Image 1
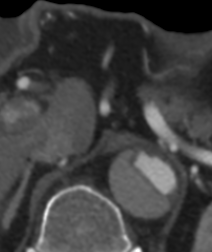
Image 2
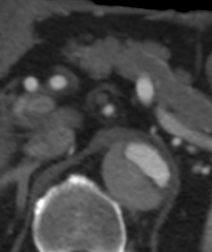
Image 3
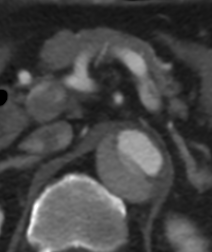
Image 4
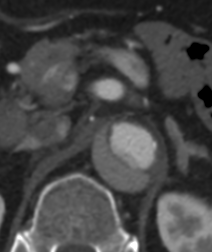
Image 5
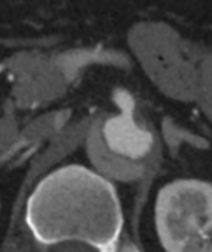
Consecutive axial CT angiography images running from head to feet.
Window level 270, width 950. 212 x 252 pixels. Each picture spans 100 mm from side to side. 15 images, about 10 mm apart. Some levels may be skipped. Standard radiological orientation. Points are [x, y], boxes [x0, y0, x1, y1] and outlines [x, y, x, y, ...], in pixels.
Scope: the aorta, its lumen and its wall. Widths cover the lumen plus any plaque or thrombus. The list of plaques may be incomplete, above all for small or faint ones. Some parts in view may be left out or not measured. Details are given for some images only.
Image 3. Aorta [96, 130, 163, 201]: dissected, with a true and a false lumen, 36 x 32 mm. True lumen: [138, 151], on the left anterior side. False lumen: [120, 178], along the right posterior wall, about 180 HU. Non-calcified plaque or thrombus: [157, 179], on the left posterior side.
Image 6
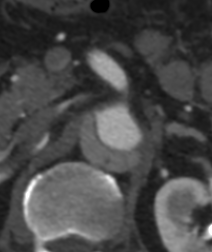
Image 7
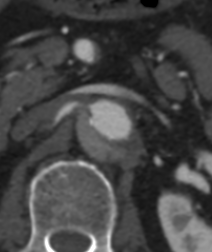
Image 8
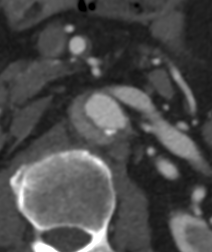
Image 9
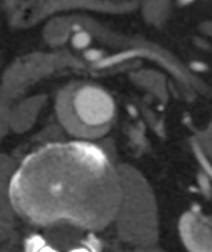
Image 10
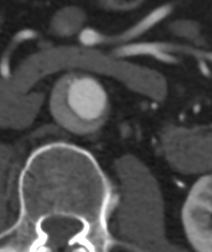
Image 8. Abdominal aorta [66, 90, 128, 143]: dissected, with a true and a false lumen, 31 x 25 mm. True lumen: [104, 111], on the left anterior side. False lumen: [76, 126], on the right side, near 130 HU. Non-calcified plaque or thrombus: [84, 96], on the right anterior side; [117, 136], on the left posterior side.
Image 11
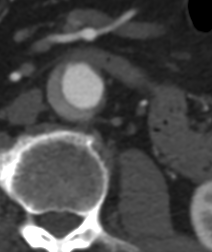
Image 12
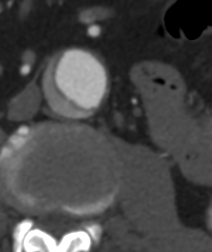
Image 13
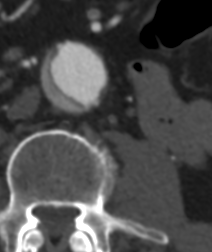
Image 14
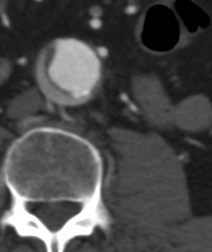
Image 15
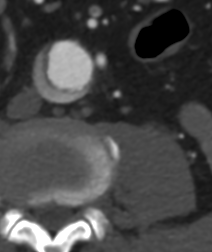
Image 15. Abdominal aorta [35, 40, 92, 102]: dissection, with two lumens, diameter about 28 mm. True lumen: [69, 66]. False lumen: [41, 87], along the right posterior wall, about 230 HU.
Conclusion:
Dissection of the aorta, seen from images 1 to 15, widest on image 5 (short axis about 32 mm).